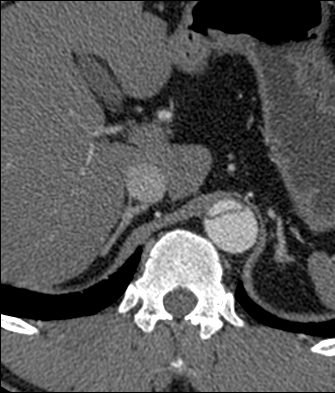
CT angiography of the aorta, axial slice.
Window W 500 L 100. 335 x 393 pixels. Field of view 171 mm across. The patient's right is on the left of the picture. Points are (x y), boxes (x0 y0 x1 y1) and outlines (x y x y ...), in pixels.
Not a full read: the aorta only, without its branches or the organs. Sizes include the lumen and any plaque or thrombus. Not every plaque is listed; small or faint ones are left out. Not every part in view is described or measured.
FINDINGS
Aorta (206 200 256 252): dissected, with a true and a false lumen, measuring 29 by 25 mm. True lumen: (223 205), on the anterior side, near 200 HU. False lumen: outline (246 209 252 212 256 222 254 242 241 252 226 251 219 247 208 236 206 221 214 220 227 212 232 214 238 210 243 212), about 190 HU.
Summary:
Dissection of the aorta.